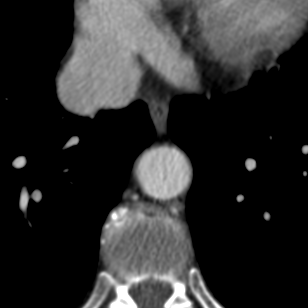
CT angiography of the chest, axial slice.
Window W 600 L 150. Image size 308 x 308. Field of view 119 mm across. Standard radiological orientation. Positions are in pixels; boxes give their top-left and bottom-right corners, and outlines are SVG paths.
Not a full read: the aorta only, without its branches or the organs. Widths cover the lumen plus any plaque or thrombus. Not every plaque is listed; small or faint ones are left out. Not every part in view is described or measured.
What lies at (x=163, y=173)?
Lumen of the descending thoracic aorta.
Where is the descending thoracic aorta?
x1=138 y1=147 x2=188 y2=198.
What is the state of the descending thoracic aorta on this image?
Not aneurysmal, dissected or narrowed.
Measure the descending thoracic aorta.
About 20 mm across.
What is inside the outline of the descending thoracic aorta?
Lumen: near 280 HU.